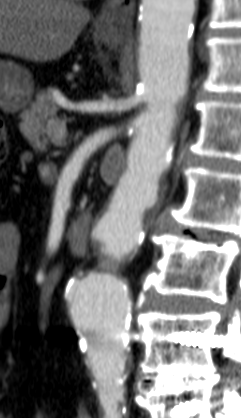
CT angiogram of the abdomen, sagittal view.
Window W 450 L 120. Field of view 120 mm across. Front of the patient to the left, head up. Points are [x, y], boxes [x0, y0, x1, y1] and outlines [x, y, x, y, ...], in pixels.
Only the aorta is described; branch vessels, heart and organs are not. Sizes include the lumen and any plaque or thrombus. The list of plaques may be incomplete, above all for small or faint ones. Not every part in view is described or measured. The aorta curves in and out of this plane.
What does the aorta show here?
Aorta from the descending thoracic part to the abdominal part outline [141, 0, 197, 0, 189, 93, 179, 134, 171, 135, 176, 139, 170, 140, 171, 165, 164, 170, 158, 209, 143, 239, 138, 245, 93, 246, 92, 227, 127, 166, 127, 130, 140, 111, 134, 88, 140, 81, 135, 18]: not aneurysmal, dissected or narrowed, up to about 28 mm wide on this picture. Non-calcified plaque or thrombus: [138, 32]; outline [157, 201, 159, 202, 158, 209, 151, 217, 151, 223, 147, 224, 147, 228, 144, 229, 143, 213]; outline [186, 93, 188, 96, 184, 100, 179, 133, 173, 134, 172, 129, 177, 118, 176, 105]. Wall calcification: [139, 88]; [140, 17]; [141, 236]; [169, 157]; [191, 29].
Abdominal aorta outline [101, 267, 121, 268, 115, 276, 126, 283, 132, 302, 132, 335, 126, 353, 129, 363, 123, 370, 122, 384, 94, 383, 86, 363, 87, 355, 79, 346, 78, 338, 84, 335, 72, 323, 69, 304, 64, 298, 71, 277, 84, 277, 79, 273, 93, 272]: aneurysmal dilatation, greatest width here about 30 mm. Contrast-filled lumen: outline [91, 272, 114, 275, 116, 283, 130, 298, 129, 310, 121, 318, 123, 328, 111, 336, 112, 340, 121, 340, 126, 353, 123, 373, 117, 378, 117, 384, 95, 381, 85, 337, 76, 329, 69, 309, 68, 300, 75, 281], near 230 HU. Non-calcified plaque or thrombus: outline [101, 267, 117, 267, 118, 269, 116, 274, 112, 274, 109, 271, 101, 271]. Wall calcification: [70, 283]; [82, 344]; [120, 381]; [128, 320].